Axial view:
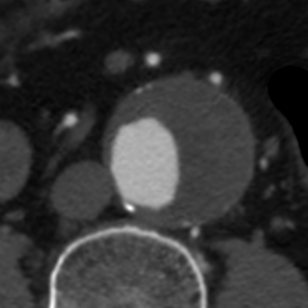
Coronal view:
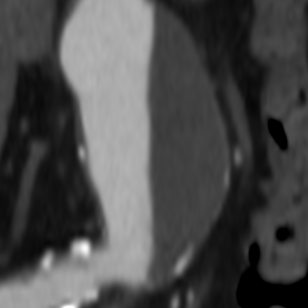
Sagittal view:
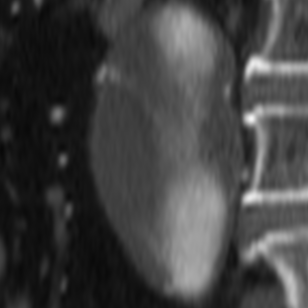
Enlarged CT angiography views of one spot on the aorta in three planes.
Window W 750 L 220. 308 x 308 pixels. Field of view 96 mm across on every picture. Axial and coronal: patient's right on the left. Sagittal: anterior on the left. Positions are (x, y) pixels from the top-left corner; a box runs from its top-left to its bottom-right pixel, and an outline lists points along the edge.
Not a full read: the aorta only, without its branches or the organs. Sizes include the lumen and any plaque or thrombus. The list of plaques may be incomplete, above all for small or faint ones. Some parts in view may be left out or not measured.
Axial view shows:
Abdominal aorta (105, 78)-(254, 225): aneurysmal dilatation, about 46 mm across. Lumen: outline (141, 119) (155, 119) (170, 134) (175, 146) (175, 190) (159, 206) (127, 202) (111, 169) (117, 135) (125, 125), on the right side. Non-calcified wall material: (212, 145), near 30 HU. Calcified plaque: (129, 207), along the right posterior wall.
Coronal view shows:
Abdominal aorta (32, 0)-(229, 281): aneurysmal dilatation, up to about 45 mm wide on this picture. Lumen: (106, 52). Non-calcified wall material: (103, 241); (186, 148). Calcified plaque: (86, 248).
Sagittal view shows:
Abdominal aorta (90, 0)-(240, 285): aneurysmal, up to about 45 mm wide on this picture. Lumen: (184, 36); (195, 218). Non-calcified wall material: (152, 124); (214, 273).
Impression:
Aneurysm of the abdominal aorta. Calcified and non-calcified wall material.